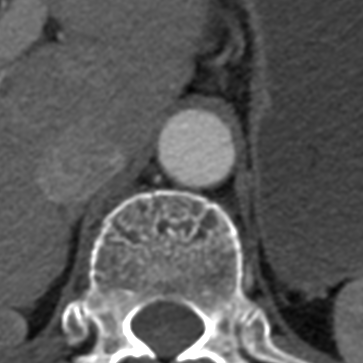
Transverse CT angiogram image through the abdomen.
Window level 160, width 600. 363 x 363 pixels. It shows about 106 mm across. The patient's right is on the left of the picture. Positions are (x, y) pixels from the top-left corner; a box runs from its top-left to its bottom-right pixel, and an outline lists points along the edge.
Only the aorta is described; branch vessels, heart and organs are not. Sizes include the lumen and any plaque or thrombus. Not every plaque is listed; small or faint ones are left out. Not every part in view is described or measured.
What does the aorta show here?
Abdominal aorta (159, 108)-(233, 185): single lumen, without aneurysm or stenosis, 23 x 22 mm. Patent lumen: about 240 HU.